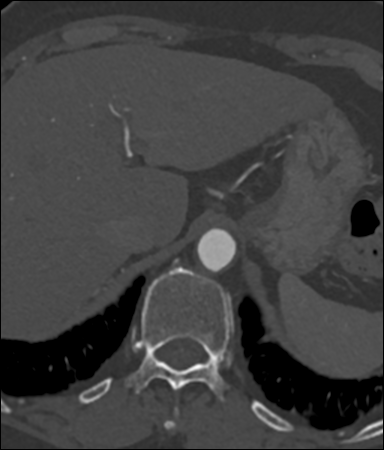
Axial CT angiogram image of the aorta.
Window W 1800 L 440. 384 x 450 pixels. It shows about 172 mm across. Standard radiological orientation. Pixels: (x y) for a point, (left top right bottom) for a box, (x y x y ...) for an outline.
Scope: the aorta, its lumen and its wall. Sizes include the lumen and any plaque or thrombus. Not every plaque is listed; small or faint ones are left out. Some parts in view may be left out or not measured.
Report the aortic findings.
Aorta (198 228 236 270): no aneurysm, dissection or stenosis, diameter about 18 mm.